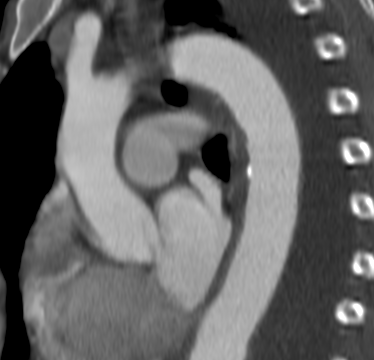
CT angiogram, oblique sagittal view along the aortic arch.
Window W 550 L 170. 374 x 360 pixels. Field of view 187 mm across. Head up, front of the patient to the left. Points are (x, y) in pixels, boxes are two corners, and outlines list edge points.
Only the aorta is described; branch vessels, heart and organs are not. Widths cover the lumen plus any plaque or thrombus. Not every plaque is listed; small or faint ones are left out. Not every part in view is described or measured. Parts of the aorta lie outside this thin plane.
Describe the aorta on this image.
Ascending aorta outline (81, 74) (93, 74) (95, 77) (103, 76) (111, 79) (123, 74) (130, 80) (128, 102) (118, 121) (114, 136) (114, 166) (125, 186) (148, 209) (157, 228) (93, 228) (82, 210) (70, 179) (58, 160) (58, 138) (68, 100) (68, 82): no aneurysm, dissection or stenosis, greatest width here about 28 mm.
Aorta from the arch to the diaphragm outline (195, 34) (229, 39) (262, 62) (286, 100) (298, 145) (296, 213) (290, 241) (274, 290) (247, 339) (243, 359) (190, 359) (244, 229) (250, 160) (247, 134) (224, 99) (211, 88) (174, 76) (170, 47): no aneurysm, dissection or stenosis, greatest width here about 26 mm. Calcified plaque: (249, 171).